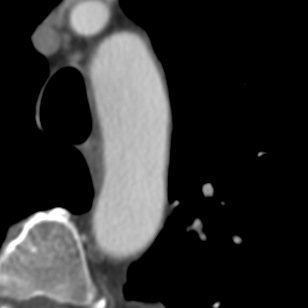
Axial CT angiography image of the upper chest.
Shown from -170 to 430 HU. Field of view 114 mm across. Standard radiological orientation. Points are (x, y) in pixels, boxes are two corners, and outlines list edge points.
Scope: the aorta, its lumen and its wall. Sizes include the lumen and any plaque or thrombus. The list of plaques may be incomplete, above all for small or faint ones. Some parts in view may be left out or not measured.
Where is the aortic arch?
(92, 34)-(166, 254).
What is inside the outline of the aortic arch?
Contrast-filled lumen: about 270 HU.
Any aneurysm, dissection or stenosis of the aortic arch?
No aneurysm, dissection or stenosis.
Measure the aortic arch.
Seen along its length, about 25 mm in width.